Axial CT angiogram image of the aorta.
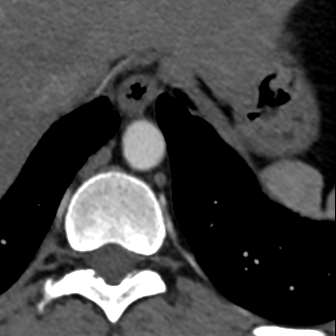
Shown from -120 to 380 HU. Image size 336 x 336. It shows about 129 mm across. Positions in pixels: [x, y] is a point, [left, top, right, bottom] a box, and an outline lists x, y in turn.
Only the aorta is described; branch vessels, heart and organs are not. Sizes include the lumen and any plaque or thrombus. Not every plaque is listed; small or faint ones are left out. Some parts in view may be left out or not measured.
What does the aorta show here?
Aorta: [125, 123, 162, 167]
- finding: unremarkable
- size: measuring 18 by 15 mm
- contrast-filled lumen: near 240 HU